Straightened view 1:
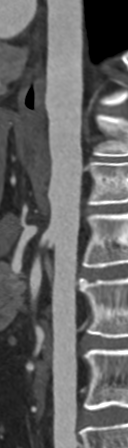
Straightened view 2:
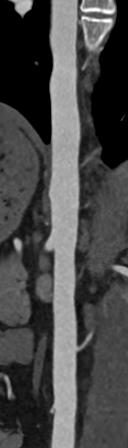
Straightened (curved planar) CT angiography reformats of the aorta in two planes at right angles.
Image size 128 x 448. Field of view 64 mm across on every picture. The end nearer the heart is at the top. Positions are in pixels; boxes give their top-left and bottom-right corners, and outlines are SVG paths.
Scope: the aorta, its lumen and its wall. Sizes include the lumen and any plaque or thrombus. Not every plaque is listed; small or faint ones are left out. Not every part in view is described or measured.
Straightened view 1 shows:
[{"segment": "aorta from the descending thoracic part to the abdominal part", "location": "outline M49 0H79L80 4V175L73 262L75 447H56L54 427L53 300L57 258L55 243L48 231L53 211L49 197L53 175L51 120L46 105Z", "finding": "no aneurysm, dissection or stenosis", "size": "up to about 17 mm wide on this picture"}]
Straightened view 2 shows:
[{"segment": "aorta from the descending thoracic part to the abdominal part", "location": "outline M53 0H76L74 97L79 138L72 287L75 344L72 447H53L52 444L56 413L53 384L56 255L49 242L53 228L49 194L54 154L50 87L55 59L51 42Z", "finding": "not aneurysmal, dissected or narrowed", "size": "up to about 14 mm wide on this picture"}]
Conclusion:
No aneurysm, dissection or stenosis here.